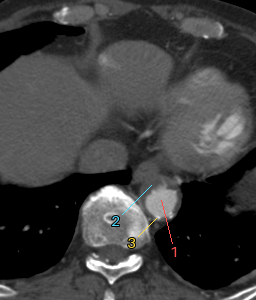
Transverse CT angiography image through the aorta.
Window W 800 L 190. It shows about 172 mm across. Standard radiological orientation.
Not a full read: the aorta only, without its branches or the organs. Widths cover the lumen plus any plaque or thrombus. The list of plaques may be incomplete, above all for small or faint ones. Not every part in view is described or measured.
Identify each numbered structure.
1. Lumen of the aorta.
2. Non-calcified wall material in the aorta.
3. Calcified plaque in the aorta.
No aneurysm, dissection or stenosis here. Atherosclerosis, with calcified and non-calcified wall material.